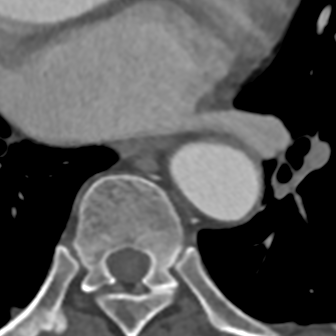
CT angiogram of the chest, axial slice.
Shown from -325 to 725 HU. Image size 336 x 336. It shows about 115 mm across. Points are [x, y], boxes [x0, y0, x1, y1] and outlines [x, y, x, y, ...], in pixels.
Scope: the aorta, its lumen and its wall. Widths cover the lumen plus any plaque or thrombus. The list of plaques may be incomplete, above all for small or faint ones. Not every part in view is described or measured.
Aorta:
Descending aorta [171, 144, 258, 219]: no aneurysm, dissection or stenosis, about 24 mm wide, cut at a slant. Lumen: near 410 HU.
Conclusion:
No aneurysm, dissection or stenosis here.